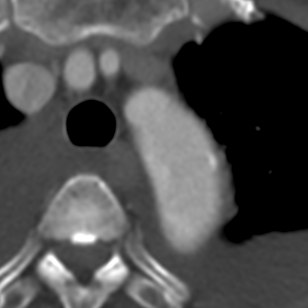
CT angiogram of the upper chest, axial slice.
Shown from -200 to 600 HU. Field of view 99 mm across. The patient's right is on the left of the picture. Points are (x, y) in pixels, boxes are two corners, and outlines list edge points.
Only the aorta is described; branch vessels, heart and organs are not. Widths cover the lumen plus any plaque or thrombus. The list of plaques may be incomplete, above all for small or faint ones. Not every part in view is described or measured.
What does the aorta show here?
Aortic arch: (128, 91)-(218, 248)
- finding: no aneurysm, dissection or stenosis
- size: cut lengthwise, about 22 mm wide